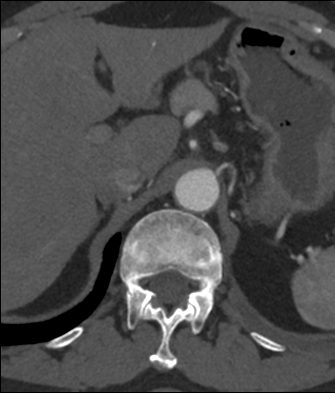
CT angiogram of the aorta, axial slice.
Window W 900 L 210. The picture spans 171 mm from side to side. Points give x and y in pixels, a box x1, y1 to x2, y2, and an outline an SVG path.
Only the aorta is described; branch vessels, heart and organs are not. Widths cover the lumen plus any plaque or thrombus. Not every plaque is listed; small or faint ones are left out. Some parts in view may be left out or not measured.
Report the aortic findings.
Aorta x1=176 y1=170 x2=218 y2=210: single lumen, without aneurysm or stenosis, 22 x 21 mm.